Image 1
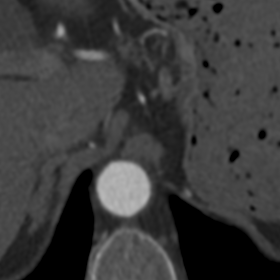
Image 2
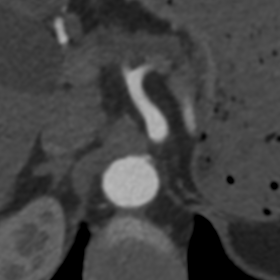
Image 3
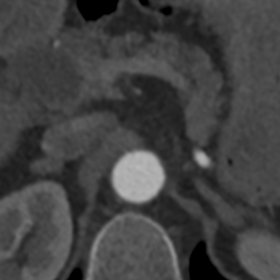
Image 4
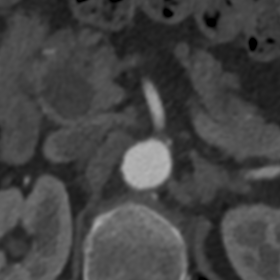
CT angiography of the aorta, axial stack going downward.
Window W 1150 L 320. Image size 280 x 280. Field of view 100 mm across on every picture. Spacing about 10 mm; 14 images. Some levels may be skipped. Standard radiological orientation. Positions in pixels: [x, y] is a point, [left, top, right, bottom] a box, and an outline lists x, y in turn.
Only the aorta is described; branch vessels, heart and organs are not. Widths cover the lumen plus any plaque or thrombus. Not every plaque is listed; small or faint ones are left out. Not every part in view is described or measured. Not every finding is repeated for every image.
Image 3. Aorta [112, 151, 163, 201]: no aneurysm, dissection or stenosis, measuring 20 by 18 mm.
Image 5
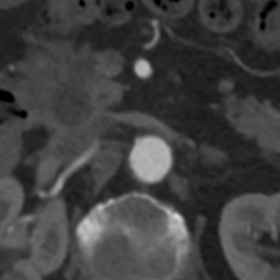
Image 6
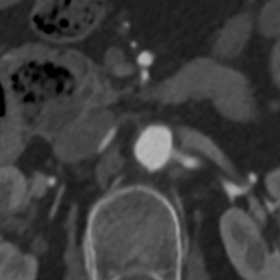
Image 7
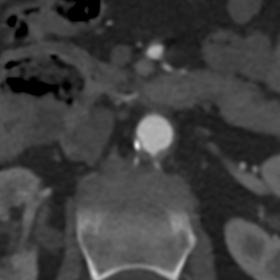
Image 7. Abdominal aorta [134, 116, 171, 154]: no aneurysm, dissection or stenosis, diameter about 14 mm. Calcified plaque: [137, 145], along the right posterior wall.
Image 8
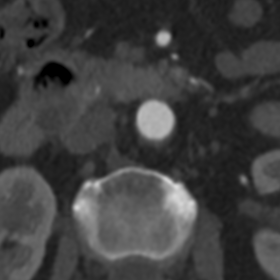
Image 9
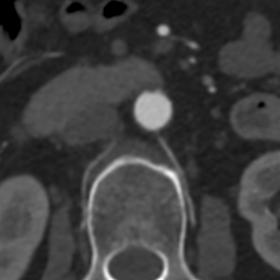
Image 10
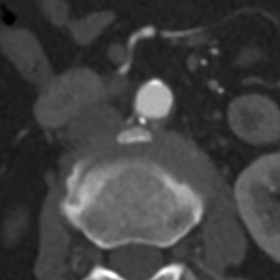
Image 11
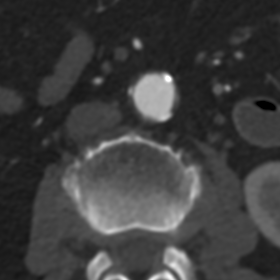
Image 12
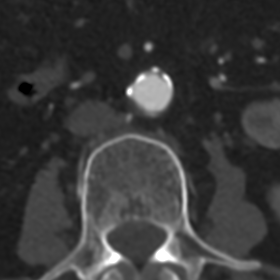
Image 11. Abdominal aorta [131, 74, 175, 122]: not aneurysmal, dissected or narrowed, measuring 19 by 16 mm. Calcified plaque: [168, 78], along the left anterior wall.
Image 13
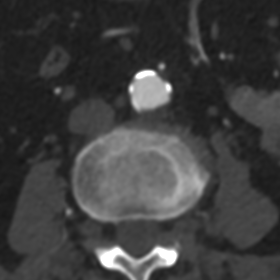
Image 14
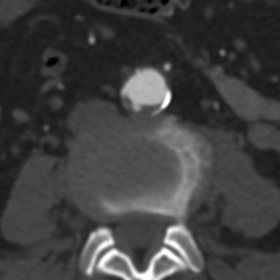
Image 14. Abdominal aorta [121, 69, 169, 109]: no aneurysm, dissection or stenosis, measuring 17 by 14 mm.
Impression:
No aneurysm, dissection or stenosis on these images. Atherosclerosis, with aortic wall calcification.